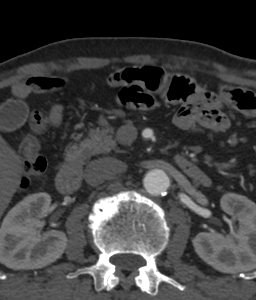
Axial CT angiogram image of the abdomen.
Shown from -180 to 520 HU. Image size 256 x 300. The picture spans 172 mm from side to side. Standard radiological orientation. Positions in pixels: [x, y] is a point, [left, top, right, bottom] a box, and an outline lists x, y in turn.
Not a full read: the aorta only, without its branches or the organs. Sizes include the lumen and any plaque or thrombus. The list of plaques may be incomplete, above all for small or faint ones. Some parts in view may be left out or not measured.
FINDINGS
Abdominal aorta outline [152, 169, 161, 169, 170, 178, 170, 188, 164, 195, 151, 195, 146, 191, 143, 179]: no aneurysm, dissection or stenosis, about 19 mm across. Patent lumen: near 290 HU. Calcified plaque: [164, 193], along the left posterior wall.
Impression:
No aneurysm, dissection or stenosis here. Atherosclerosis, with aortic wall calcification.